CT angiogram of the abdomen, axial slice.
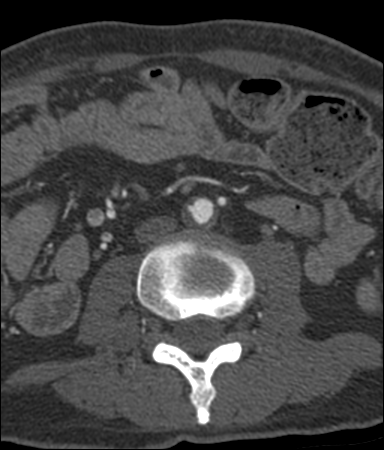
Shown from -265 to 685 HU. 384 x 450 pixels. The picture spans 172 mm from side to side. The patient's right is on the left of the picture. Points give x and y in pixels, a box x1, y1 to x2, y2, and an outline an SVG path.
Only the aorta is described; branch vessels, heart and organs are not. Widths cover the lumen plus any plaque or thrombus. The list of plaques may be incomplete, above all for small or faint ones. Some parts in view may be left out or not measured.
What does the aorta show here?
Abdominal aorta x1=185 y1=197 x2=215 y2=227: thickened wall, lumen only mildly narrowed, 14 x 14 mm. Contrast-filled lumen: outline M198 200L209 201L212 204V213L206 221L199 222L190 210Z, 45% of the cross-section. Non-calcified plaque or thrombus: outline M185 209H188L200 224L206 222L212 214H215V218L206 227H194L186 221Z, along the posterior wall; (x=192, y=201), on the right anterior side.